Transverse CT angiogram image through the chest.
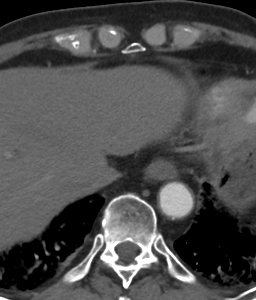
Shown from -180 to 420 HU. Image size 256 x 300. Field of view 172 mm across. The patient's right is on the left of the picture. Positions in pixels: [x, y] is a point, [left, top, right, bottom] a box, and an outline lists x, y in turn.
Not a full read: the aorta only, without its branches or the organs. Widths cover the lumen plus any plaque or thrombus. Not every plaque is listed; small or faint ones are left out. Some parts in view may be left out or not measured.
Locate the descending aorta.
Outline [169, 184, 182, 185, 190, 195, 191, 206, 182, 215, 171, 216, 167, 214, 161, 206, 161, 192].
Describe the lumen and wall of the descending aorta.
Patent lumen: near 260 HU.
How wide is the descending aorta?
About 22 mm across.
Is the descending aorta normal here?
No aneurysm, dissection or stenosis.